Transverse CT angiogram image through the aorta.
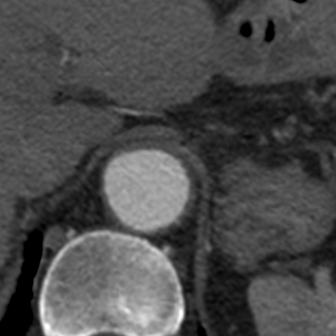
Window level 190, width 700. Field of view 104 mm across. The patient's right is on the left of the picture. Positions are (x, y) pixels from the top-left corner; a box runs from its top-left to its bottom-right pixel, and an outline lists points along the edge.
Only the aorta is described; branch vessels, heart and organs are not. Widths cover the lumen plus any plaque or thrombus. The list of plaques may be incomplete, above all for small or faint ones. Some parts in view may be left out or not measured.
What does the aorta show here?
Aorta (103, 150)-(196, 231): not aneurysmal, dissected or narrowed, diameter about 28 mm. Lumen: about 280 HU. Non-calcified plaque or thrombus: outline (193, 183) (196, 202) (191, 214) (178, 227) (173, 227) (173, 221) (184, 211), on the left posterior side.